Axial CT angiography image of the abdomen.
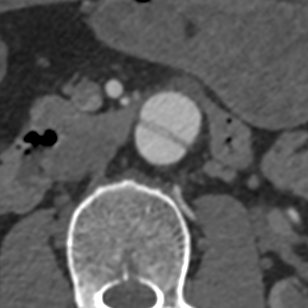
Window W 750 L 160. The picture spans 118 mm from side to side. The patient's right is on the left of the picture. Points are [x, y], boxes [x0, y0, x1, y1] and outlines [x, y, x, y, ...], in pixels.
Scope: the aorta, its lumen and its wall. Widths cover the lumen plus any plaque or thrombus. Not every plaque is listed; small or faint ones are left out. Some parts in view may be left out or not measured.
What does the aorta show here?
Abdominal aorta outline [160, 93, 179, 93, 199, 112, 197, 132, 183, 153, 169, 162, 147, 159, 137, 143, 142, 109, 149, 99]: dissected, with a true and a false lumen, measuring 28 by 22 mm. True lumen: outline [141, 124, 167, 132, 167, 136, 184, 149, 183, 153, 169, 162, 147, 159, 137, 143, 137, 127], along the right posterior wall. False lumen: outline [160, 93, 179, 93, 199, 112, 197, 132, 190, 141, 142, 119, 145, 103], along the left anterior wall, near 280 HU.